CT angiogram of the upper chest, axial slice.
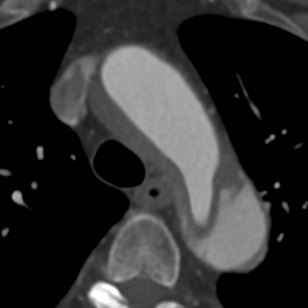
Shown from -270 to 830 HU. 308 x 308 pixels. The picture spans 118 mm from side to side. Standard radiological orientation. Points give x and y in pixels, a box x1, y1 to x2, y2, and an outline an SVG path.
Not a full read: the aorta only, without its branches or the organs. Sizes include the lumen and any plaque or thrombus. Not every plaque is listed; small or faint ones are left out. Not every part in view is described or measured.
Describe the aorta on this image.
Aortic arch: outline M120 46L148 49L169 63L185 79L204 111L224 134L241 174L261 204L266 223L261 247L240 267L218 269L193 251L177 221L169 185L157 169L125 141L110 133L95 115L93 74L106 56Z
- finding: partly dissected
- size: seen along its length, about 34 mm in width
- true lumen: outline M120 46L148 49L169 63L185 79L210 120L218 142V159L204 224H197L191 214L190 202L198 200L190 199L176 164L137 129L102 83V64Z
- false lumen: (x=237, y=232), about 330 HU
- non-calcified wall material: (x=118, y=124), near 60 HU